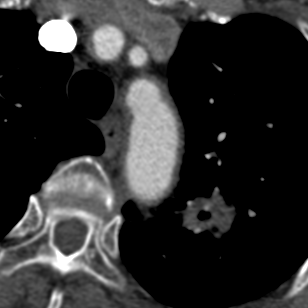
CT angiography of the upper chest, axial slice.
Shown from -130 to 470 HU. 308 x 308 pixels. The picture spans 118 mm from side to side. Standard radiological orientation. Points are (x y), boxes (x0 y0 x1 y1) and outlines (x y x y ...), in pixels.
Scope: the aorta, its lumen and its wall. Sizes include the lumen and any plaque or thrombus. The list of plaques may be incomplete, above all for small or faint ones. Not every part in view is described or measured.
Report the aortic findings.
Aortic arch (127 80 177 198): not aneurysmal, dissected or narrowed, seen along its length, about 18 mm in width. Contrast-filled lumen: near 300 HU.